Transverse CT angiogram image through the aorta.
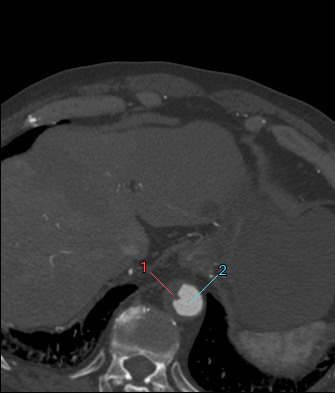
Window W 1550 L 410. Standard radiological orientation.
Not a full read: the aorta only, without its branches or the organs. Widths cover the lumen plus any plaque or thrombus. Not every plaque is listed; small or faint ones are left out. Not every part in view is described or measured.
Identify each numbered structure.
1. Wall thickening in the aorta.
2. Patent lumen of the aorta.
Non-enhancing wall thickening of the aorta.